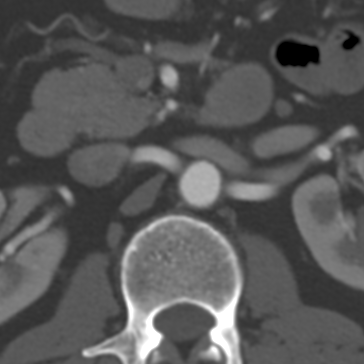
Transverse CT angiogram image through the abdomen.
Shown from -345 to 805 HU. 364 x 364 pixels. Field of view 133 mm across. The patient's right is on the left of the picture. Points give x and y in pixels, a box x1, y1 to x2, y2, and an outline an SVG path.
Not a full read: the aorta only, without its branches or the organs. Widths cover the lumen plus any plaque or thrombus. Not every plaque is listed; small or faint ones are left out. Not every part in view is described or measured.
Aorta:
Abdominal aorta outline M199 160L209 162L221 179V188L215 200L208 205H191L180 192L183 172Z: normal, about 16 mm across.
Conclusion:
Normal aorta here.